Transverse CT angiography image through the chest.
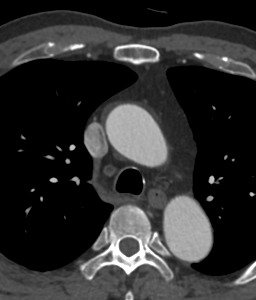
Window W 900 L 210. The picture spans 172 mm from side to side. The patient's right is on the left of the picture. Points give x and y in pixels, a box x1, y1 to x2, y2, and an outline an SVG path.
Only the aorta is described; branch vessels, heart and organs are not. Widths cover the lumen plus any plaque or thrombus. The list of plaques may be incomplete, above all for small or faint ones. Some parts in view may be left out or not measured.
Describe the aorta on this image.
[{"segment": "ascending aorta", "location": "outline M124 104L135 105L142 108L156 123L166 146V158L160 164L146 165L137 162L119 152L110 142L106 132V120L116 107Z", "finding": "single lumen, without aneurysm or stenosis", "size": "about 32 mm wide, cut at a slant", "lumen": "about 380 HU"},
{"segment": "descending thoracic aorta", "location": "outline M179 196H186L192 199L198 205L209 224L211 243L206 254L197 260H185L175 255L170 250L165 238L164 212L167 205Z", "finding": "wider than usual", "size": "about 31 mm wide, cut at a slant"}]